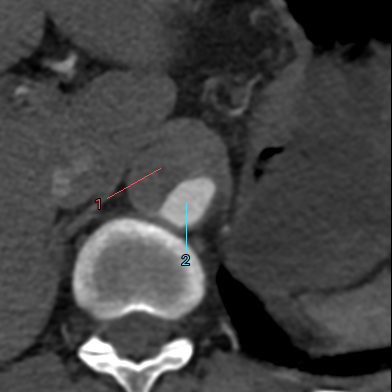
Transverse CT angiogram image through the aorta.
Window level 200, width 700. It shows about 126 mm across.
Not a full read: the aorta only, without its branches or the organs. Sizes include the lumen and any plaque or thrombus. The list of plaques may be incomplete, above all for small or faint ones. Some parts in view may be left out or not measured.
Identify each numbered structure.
1. False lumen of the aorta.
2. True lumen of the aorta.
Dissection of the aorta.